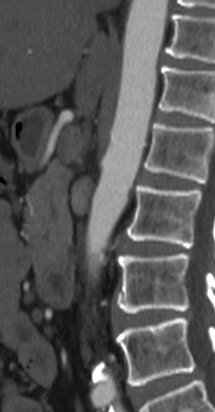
Sagittal CT angiography reformat of the abdominal aorta.
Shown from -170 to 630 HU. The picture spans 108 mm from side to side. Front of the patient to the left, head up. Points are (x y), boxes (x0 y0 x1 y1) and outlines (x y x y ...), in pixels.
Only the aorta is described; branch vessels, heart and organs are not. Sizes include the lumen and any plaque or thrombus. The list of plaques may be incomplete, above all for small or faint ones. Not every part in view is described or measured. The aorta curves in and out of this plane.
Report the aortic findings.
Aorta from the descending thoracic part to the abdominal part: outline (133 0 167 0 167 12 156 56 155 88 144 150 125 205 104 247 109 248 104 254 104 263 92 266 95 262 88 255 87 245 90 213 116 114 126 24)
- finding: no aneurysm, dissection or stenosis
- size: greatest width here about 18 mm